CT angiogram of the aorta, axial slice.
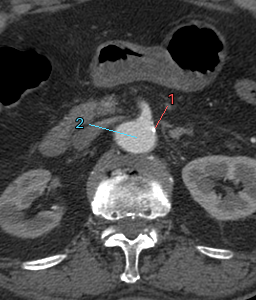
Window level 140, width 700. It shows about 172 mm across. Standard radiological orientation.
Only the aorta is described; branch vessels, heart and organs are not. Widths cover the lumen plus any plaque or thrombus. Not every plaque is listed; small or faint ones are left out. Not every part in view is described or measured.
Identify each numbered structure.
1. Wall calcification in the aorta.
2. Contrast-filled lumen of the aorta.
Mild dilatation of the aorta. Atherosclerosis, with calcified plaque.